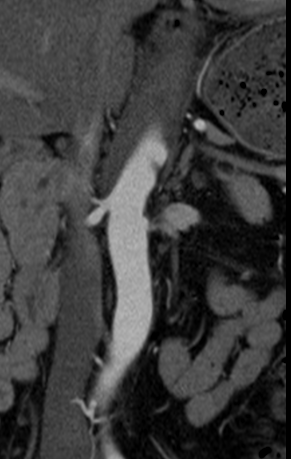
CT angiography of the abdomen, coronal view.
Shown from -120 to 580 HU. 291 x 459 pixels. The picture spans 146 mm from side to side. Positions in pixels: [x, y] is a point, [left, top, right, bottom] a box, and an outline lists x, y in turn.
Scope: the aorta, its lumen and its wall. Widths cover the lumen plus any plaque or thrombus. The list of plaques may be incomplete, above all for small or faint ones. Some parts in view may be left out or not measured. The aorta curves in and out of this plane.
Aorta:
Abdominal aorta outline [147, 135, 155, 135, 166, 150, 165, 158, 154, 170, 154, 183, 142, 207, 142, 216, 148, 224, 145, 237, 151, 295, 150, 323, 138, 351, 117, 380, 109, 389, 100, 389, 104, 370, 112, 364, 113, 323, 119, 298, 109, 248, 111, 211, 104, 202]: single lumen, without aneurysm or stenosis, up to about 19 mm wide on this picture.
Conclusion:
No aneurysm, dissection or stenosis here.